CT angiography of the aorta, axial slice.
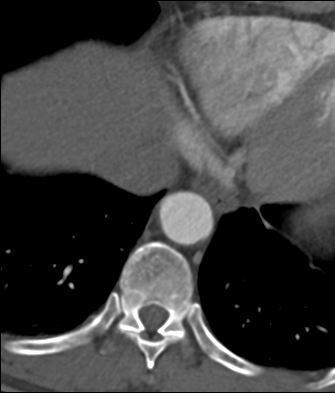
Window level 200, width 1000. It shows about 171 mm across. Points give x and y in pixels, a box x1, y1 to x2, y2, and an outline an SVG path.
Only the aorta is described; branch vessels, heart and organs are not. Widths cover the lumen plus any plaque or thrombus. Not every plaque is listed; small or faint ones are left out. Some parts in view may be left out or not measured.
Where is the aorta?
x1=161 y1=193 x2=211 y2=243.
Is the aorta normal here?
Not aneurysmal, dissected or narrowed.
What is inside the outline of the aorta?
Contrast-filled lumen: near 380 HU.
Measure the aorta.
Measuring 28 by 26 mm.